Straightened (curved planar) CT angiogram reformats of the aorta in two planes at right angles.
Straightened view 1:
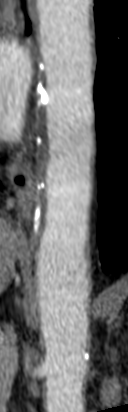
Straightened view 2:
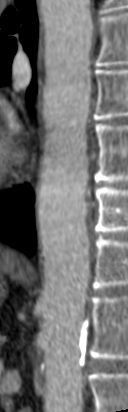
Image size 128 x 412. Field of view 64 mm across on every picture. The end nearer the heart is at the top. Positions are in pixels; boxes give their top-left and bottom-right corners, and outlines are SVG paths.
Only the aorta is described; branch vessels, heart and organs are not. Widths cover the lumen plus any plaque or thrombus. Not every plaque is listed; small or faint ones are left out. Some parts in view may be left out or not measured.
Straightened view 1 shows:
Aorta from the descending thoracic part to the abdominal part x1=34 y1=0 x2=97 y2=411: single lumen, without aneurysm or stenosis, greatest width here about 27 mm. Non-calcified wall material: outline M43 188L46 189L47 200L46 224L43 234L40 235L38 229L43 212L38 194Z; outline M43 104L46 107L48 119L47 136L50 140V159L46 169V179L40 180L38 150L43 139L39 128L41 118L38 110Z; outline M84 248H88L92 256V273L89 275L92 278L91 282H88L85 277Z. Calcified plaque: (x=36, y=226); (x=37, y=213); (x=39, y=140); (x=41, y=66); (x=44, y=99); (x=86, y=356).
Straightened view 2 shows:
Aorta from the descending thoracic part to the abdominal part x1=32 y1=0 x2=96 y2=411: not aneurysmal, dissected or narrowed, greatest width here about 27 mm. Non-calcified wall material: (x=41, y=269); (x=42, y=134). Calcified plaque: (x=82, y=342).
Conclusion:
No aneurysm, dissection or stenosis here. Atherosclerosis, with calcified plaque and non-calcified plaque or thrombus.